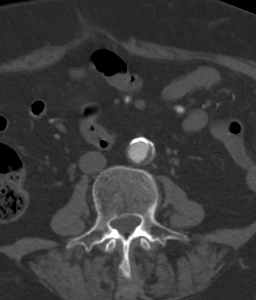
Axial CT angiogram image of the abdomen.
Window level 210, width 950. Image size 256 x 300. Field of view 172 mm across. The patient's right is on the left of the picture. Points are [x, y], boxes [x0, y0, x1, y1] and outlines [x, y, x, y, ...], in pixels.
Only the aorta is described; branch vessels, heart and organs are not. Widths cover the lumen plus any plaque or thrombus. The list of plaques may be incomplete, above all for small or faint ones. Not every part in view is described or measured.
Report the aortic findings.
Abdominal aorta [127, 138, 153, 164]: no aneurysm, dissection or stenosis, 19 x 18 mm. Contrast-filled lumen: [138, 152]. Non-calcified plaque or thrombus: [149, 157], on the left posterior side, about 50 HU. Calcified plaque: [136, 140], on the anterior side.